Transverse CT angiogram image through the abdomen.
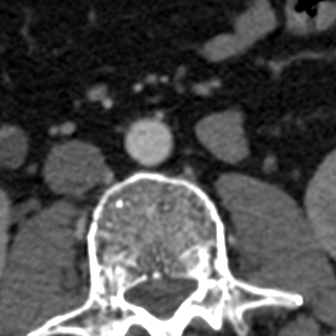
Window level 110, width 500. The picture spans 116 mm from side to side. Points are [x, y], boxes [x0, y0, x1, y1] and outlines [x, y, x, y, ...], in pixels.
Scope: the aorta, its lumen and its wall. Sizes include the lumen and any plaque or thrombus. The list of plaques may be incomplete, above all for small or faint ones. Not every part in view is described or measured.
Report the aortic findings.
Abdominal aorta [127, 121, 171, 164]: single lumen, without aneurysm or stenosis, 16 x 15 mm.